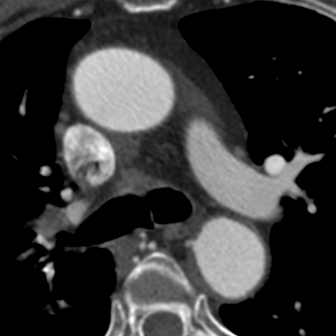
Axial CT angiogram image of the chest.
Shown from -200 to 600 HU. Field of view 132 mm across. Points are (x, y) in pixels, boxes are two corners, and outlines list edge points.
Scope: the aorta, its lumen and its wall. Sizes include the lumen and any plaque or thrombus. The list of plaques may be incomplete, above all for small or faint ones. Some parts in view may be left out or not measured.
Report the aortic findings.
Ascending aorta: (72, 48)-(173, 131)
- finding: no dissection or stenosis seen; the true width is hard to judge on this cut
- size: short axis about 33 mm (oblique cut)
- patent lumen: about 400 HU
Descending aorta: (188, 217)-(265, 301)
- finding: wider than usual
- size: diameter about 32 mm
- non-calcified wall material: (198, 280), along the right posterior wall